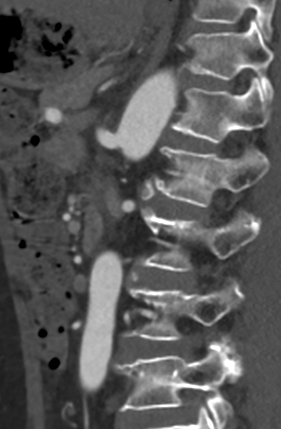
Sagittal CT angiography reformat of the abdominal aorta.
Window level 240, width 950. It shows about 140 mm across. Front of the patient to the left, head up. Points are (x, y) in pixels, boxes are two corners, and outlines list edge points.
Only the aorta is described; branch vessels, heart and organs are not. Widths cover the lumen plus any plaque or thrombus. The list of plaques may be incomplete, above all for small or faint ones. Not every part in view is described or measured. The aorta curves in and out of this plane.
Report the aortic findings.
Aorta outline (159, 72) (169, 72) (174, 78) (175, 106) (149, 152) (139, 158) (127, 157) (121, 148) (108, 147) (109, 141) (117, 131) (122, 115) (134, 92) (149, 77): single lumen, without aneurysm or stenosis, greatest width here about 21 mm.
Abdominal aorta (80, 252)-(121, 389): not aneurysmal, dissected or narrowed, greatest width here about 16 mm.